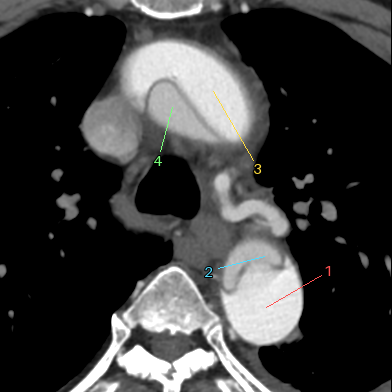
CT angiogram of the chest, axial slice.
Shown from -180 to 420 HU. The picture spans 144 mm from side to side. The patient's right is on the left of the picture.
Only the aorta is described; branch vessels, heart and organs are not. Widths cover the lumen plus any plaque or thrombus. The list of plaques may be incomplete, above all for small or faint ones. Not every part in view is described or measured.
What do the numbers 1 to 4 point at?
1. False lumen of the descending thoracic aorta.
2. True lumen of the descending thoracic aorta.
3. False lumen of the ascending aorta.
4. True lumen of the ascending aorta.
Dissection of the ascending aorta and descending thoracic aorta. The ascending aorta is involved: Stanford type A.